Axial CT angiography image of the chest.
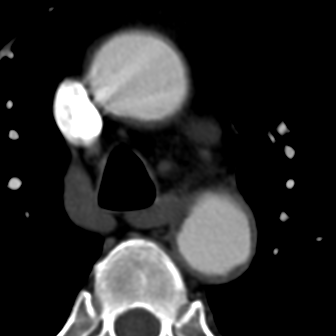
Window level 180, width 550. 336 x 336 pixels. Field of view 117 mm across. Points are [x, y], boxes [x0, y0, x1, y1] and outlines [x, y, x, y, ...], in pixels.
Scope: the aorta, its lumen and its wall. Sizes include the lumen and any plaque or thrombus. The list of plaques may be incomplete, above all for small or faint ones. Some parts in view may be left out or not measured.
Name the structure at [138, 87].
Contrast-filled lumen of the ascending aorta.
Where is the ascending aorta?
[90, 36, 184, 117].
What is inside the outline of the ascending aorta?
Contrast-filled lumen: near 270 HU.
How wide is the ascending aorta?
Measuring 34 by 29 mm.
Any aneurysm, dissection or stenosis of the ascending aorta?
Single lumen, without aneurysm or stenosis.
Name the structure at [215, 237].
Contrast-filled lumen of the descending thoracic aorta.
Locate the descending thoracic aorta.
[165, 186, 259, 279].
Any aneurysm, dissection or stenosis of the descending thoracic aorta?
Wider than usual; no dissection or stenosis.
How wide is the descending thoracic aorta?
Diameter about 33 mm.
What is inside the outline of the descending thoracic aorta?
Contrast-filled lumen: [215, 237]. Non-calcified plaque or thrombus: [179, 215], on the right anterior side.